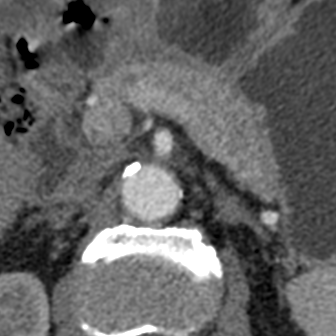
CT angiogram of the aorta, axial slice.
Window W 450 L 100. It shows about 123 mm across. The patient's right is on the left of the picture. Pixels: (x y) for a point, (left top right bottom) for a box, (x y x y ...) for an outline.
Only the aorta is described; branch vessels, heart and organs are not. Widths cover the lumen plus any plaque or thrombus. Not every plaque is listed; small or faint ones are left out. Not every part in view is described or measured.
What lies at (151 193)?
Contrast-filled lumen of the aorta.
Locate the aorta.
(121 163 180 219).
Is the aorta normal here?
Not aneurysmal, dissected or narrowed.
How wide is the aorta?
Measuring 23 by 19 mm.
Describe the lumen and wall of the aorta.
Contrast-filled lumen: about 210 HU. Wall calcification: (135 167), on the right anterior side.